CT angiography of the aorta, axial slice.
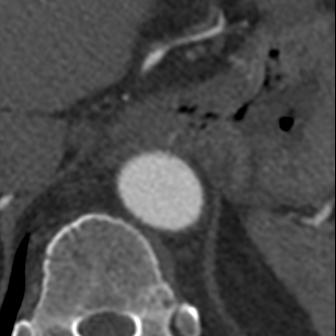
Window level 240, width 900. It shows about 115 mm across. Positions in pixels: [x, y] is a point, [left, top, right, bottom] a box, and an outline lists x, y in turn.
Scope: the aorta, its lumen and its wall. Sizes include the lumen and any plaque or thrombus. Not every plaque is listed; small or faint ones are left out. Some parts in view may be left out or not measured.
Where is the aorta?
Outline [142, 156, 173, 158, 194, 177, 200, 190, 200, 204, 186, 224, 154, 224, 138, 214, 122, 196, 122, 172].
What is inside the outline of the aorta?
Lumen: near 410 HU.
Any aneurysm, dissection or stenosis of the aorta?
Single lumen, without aneurysm or stenosis.
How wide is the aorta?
Short axis about 23 mm (oblique cut).